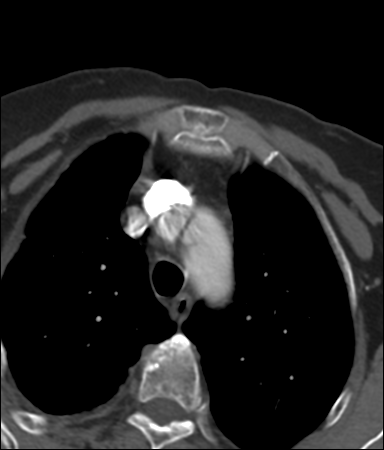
Axial CT angiography image of the upper chest.
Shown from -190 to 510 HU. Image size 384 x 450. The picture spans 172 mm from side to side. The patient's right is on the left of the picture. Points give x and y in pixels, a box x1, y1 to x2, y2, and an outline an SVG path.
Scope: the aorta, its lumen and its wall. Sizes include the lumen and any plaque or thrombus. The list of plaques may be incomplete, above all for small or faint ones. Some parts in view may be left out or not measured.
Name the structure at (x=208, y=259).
Lumen of the aortic arch.
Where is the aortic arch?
x1=185 y1=219 x2=230 y2=300.
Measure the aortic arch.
Seen along its length, about 20 mm in width.
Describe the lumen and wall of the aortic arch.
Lumen: near 280 HU.
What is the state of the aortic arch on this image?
Not aneurysmal, dissected or narrowed.